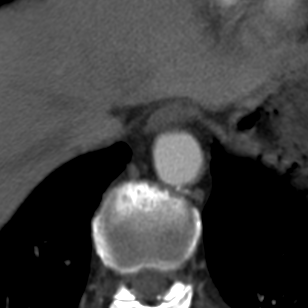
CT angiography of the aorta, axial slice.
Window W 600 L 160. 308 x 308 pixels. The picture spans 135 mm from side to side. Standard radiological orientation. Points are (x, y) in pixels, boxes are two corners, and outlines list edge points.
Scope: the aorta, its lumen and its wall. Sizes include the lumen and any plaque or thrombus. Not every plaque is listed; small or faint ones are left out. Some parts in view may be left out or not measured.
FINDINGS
Aorta outline (174, 135) (188, 136) (195, 143) (199, 154) (195, 173) (187, 181) (179, 184) (165, 181) (156, 166) (156, 147) (159, 139) (162, 136): no aneurysm, dissection or stenosis, measuring 22 by 19 mm.
Impression:
No aneurysm, dissection or stenosis here.